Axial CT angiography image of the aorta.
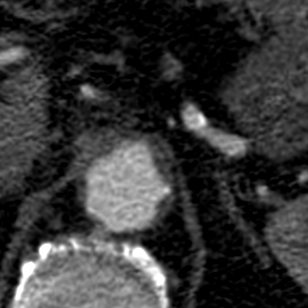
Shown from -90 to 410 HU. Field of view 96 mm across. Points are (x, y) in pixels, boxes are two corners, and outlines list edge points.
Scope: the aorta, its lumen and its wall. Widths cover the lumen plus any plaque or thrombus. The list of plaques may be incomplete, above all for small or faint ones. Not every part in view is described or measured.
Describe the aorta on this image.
Aorta: (78, 137)-(169, 230)
- finding: dilated
- size: diameter about 30 mm
- contrast-filled lumen: outline (137, 143) (150, 154) (150, 163) (159, 179) (159, 199) (152, 217) (143, 226) (125, 228) (113, 222) (108, 225) (89, 211) (87, 175) (102, 158) (107, 160) (115, 150), near 230 HU
- non-calcified plaque or thrombus: outline (104, 137) (133, 137) (136, 141) (96, 161) (86, 175) (85, 200) (78, 191) (78, 165) (89, 148), along the right anterior wall; outline (150, 144) (165, 161) (167, 183) (160, 181) (151, 163) (147, 151), on the left anterior side; outline (166, 193) (169, 207) (158, 222) (153, 222) (155, 204), on the left posterior side